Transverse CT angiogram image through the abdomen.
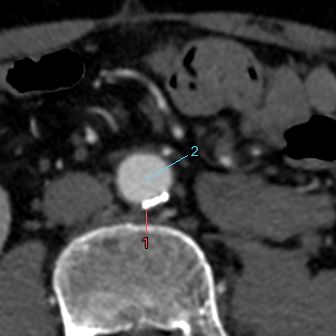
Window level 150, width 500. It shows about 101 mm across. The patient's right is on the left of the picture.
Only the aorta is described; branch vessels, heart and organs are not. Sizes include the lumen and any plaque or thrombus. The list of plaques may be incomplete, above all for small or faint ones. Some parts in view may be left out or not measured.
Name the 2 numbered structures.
1. Calcified plaque in the abdominal aorta.
2. Lumen of the abdominal aorta.
No aneurysm, dissection or stenosis here. Atherosclerosis, with calcified plaque.